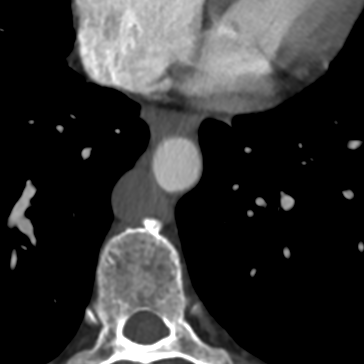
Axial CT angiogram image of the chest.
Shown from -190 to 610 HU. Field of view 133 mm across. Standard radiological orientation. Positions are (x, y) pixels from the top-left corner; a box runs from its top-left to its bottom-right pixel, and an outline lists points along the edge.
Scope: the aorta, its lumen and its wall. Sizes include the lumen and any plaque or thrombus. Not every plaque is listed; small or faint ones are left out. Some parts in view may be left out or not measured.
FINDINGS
Descending thoracic aorta (151, 135)-(200, 191): not aneurysmal, dissected or narrowed, measuring 21 by 18 mm.
Conclusion:
No aneurysm, dissection or stenosis here.